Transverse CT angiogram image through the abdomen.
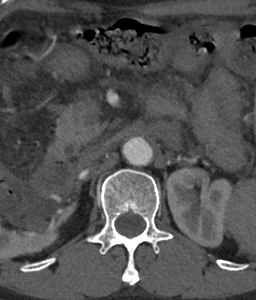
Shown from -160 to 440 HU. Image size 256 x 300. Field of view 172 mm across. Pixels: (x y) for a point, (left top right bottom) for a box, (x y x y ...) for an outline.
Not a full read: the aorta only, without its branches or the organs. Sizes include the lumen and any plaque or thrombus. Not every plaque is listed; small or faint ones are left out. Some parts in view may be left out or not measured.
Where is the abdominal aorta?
Outline (133 138 144 138 153 147 153 157 144 166 134 166 125 157 124 145).
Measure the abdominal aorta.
About 20 mm across.
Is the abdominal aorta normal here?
Single lumen, without aneurysm or stenosis.
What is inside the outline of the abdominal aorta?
Patent lumen: about 240 HU.